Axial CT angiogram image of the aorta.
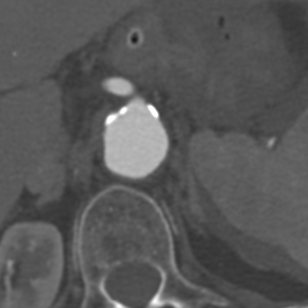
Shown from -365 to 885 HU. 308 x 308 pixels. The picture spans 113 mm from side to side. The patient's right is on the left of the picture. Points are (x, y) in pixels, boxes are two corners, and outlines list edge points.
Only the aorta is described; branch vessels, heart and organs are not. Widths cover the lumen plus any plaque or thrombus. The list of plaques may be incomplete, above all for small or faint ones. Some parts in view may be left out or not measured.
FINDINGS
Aorta outline (120, 107) (153, 107) (159, 113) (159, 121) (168, 137) (164, 157) (145, 176) (122, 176) (105, 164) (105, 142) (101, 137) (103, 121) (111, 111): mild dilatation, about 26 mm across. Lumen: about 510 HU. Calcified plaque: (110, 118), along the right anterior wall; (154, 112), on the left anterior side.
Summary:
Mild dilatation of the aorta. Atherosclerosis, with aortic wall calcification.